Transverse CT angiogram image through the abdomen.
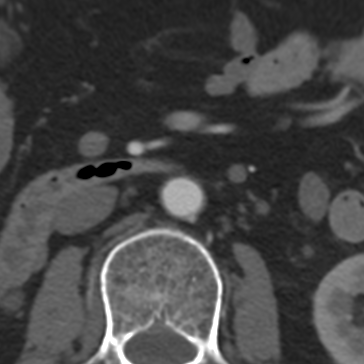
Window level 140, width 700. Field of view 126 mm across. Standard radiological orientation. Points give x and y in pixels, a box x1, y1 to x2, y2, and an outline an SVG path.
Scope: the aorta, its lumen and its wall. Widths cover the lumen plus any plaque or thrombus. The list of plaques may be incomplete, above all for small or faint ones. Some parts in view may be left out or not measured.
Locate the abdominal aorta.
Outline M177 179L194 183L200 191V204L189 213H174L166 205L164 189Z.
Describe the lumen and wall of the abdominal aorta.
Contrast-filled lumen: near 260 HU.
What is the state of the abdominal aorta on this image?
Single lumen, without aneurysm or stenosis.
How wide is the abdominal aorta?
Diameter about 13 mm.